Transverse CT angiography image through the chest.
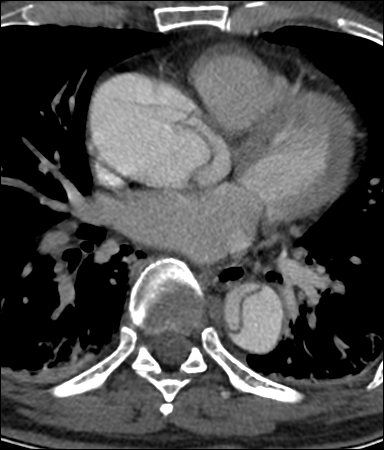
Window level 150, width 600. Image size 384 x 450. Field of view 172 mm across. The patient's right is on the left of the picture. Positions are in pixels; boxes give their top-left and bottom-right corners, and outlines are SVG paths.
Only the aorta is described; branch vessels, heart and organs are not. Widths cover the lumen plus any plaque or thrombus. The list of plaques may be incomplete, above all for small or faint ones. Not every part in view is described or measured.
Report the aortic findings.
Proximal ascending aorta outline M126 74L140 75L152 83L167 84L177 90L194 104L195 117L218 138V146L210 152L201 170L191 174L180 188L150 185L109 162L93 143V98L107 81Z: dissected and aneurysmal, 60 x 44 mm. True lumen: outline M193 118L200 120L218 138V145L210 142L209 137L198 129L197 125L189 123Z, on the left side, near 210 HU. False lumen: (x=130, y=132), near 250 HU.
Descending aorta outline M242 285L268 287L281 303V326L269 350H249L237 344L231 336L225 309L228 296Z: dissected, with a true and a false lumen, 31 x 26 mm. True lumen: outline M233 291L239 294L237 323L229 324L225 309L228 296Z, on the right anterior side; (x=247, y=288), on the anterior side. False lumen: outline M263 287L270 288L281 303V326L269 350H249L237 344L233 340V335L242 331L243 303L246 297L258 294Z, along the left posterior wall, about 250 HU.
Stanford type A dissection, since it involves the ascending aorta.